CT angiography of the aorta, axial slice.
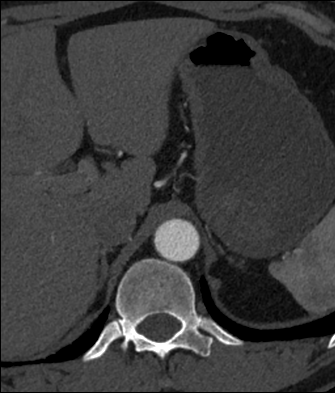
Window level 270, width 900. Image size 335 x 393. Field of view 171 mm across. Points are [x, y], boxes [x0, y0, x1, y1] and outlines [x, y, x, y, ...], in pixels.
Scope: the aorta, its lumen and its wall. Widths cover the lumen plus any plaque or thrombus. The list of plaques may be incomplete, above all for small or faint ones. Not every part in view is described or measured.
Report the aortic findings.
Aorta [155, 219, 198, 260]: not aneurysmal, dissected or narrowed, about 22 mm across.